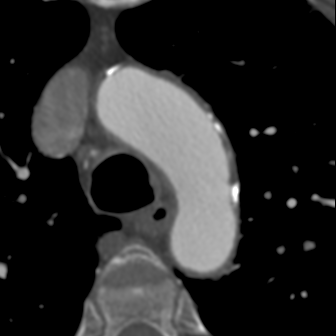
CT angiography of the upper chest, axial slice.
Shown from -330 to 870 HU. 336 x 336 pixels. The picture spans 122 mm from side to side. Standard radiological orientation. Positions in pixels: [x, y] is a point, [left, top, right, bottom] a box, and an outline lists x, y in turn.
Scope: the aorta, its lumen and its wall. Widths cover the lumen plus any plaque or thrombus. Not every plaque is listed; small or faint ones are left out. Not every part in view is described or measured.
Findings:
Aortic arch outline [125, 61, 140, 61, 186, 85, 227, 137, 238, 181, 236, 236, 232, 260, 219, 273, 198, 275, 174, 258, 170, 231, 178, 199, 172, 184, 151, 159, 115, 137, 99, 120, 93, 102, 95, 78, 107, 66]: no aneurysm, dissection or stenosis, seen along its length, about 29 mm in width. Non-calcified wall material: [143, 66]. Wall calcification: [110, 71]; [217, 127]; [235, 191].
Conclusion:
No aneurysm, dissection or stenosis here. Calcified plaque and non-calcified plaque or thrombus.